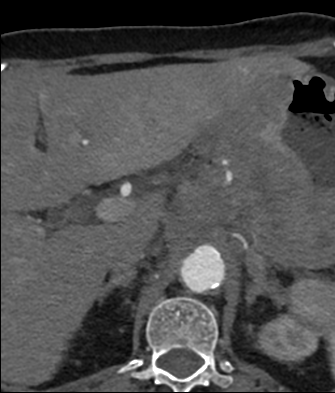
Axial CT angiogram image of the aorta.
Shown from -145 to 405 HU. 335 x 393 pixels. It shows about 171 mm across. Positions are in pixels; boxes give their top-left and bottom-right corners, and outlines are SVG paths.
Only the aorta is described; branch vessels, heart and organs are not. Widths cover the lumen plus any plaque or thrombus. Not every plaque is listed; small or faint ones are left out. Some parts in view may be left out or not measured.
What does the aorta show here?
[{"segment": "aorta", "location": "x1=182 y1=249 x2=223 y2=290", "finding": "single lumen, without aneurysm or stenosis", "size": "23 x 21 mm", "wall calcification": "(x=215, y=285), along the left posterior wall"}]